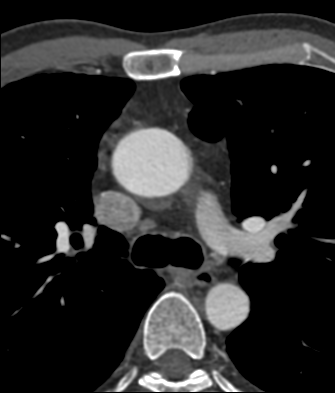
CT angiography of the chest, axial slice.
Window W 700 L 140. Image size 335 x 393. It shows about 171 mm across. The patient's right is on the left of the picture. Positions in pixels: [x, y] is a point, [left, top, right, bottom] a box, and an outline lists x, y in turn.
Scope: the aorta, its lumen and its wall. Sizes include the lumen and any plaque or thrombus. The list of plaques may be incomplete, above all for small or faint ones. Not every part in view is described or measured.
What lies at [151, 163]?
Patent lumen of the ascending aorta.
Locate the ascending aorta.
Outline [147, 128, 158, 128, 172, 134, 180, 140, 190, 158, 188, 177, 176, 190, 168, 194, 136, 194, 122, 185, 114, 174, 113, 154, 119, 142, 131, 132].
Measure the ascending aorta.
Diameter about 38 mm.
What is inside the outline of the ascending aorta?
Patent lumen: near 330 HU.
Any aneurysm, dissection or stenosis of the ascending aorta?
Borderline calibre; not dissected or narrowed.
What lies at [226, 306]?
Patent lumen of the descending aorta.
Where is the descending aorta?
Outline [219, 284, 231, 284, 240, 290, 248, 301, 248, 311, 244, 319, 226, 329, 218, 328, 208, 318, 206, 312, 207, 296, 212, 288].
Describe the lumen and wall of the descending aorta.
Patent lumen: about 290 HU.
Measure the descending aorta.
Diameter about 23 mm.
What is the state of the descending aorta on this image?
Not aneurysmal, dissected or narrowed.